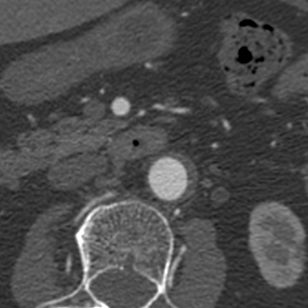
CT angiogram of the abdomen, axial slice.
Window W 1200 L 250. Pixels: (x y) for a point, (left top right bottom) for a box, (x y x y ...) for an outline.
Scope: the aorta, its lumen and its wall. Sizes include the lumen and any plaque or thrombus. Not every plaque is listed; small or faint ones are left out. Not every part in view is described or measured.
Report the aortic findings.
Abdominal aorta: outline (166 154 180 154 188 158 195 169 192 191 180 199 160 197 149 182 154 162)
- finding: not aneurysmal, dissected or narrowed
- contrast-filled lumen: outline (162 158 179 162 186 175 183 191 173 199 160 197 149 182 153 165), about 490 HU
- non-calcified plaque or thrombus: (191 176), on the left side